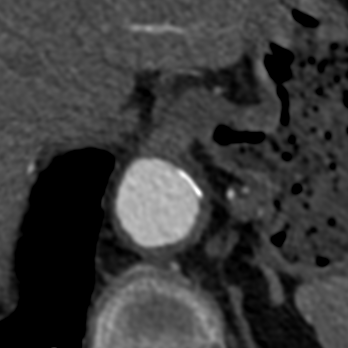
CT angiogram of the aorta, axial slice.
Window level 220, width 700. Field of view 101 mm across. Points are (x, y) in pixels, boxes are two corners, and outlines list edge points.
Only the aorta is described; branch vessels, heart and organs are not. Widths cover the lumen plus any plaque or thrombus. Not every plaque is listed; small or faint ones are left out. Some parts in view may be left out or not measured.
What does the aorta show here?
Aorta: outline (152, 157) (182, 161) (211, 201) (206, 231) (194, 243) (171, 254) (134, 250) (115, 224) (115, 205) (124, 178) (139, 161)
- finding: not aneurysmal, dissected or narrowed
- size: about 28 mm across
- lumen: outline (143, 159) (166, 163) (171, 168) (167, 174) (172, 174) (197, 201) (192, 224) (181, 238) (143, 245) (122, 224) (117, 212) (120, 187) (127, 173)
- non-calcified plaque or thrombus: (175, 164), on the anterior side; outline (207, 199) (211, 201) (211, 219) (206, 231) (178, 252) (138, 252) (117, 231) (115, 218) (119, 217) (143, 246) (173, 242) (189, 231) (198, 205), along the posterior wall
- wall calcification: (197, 191), on the left anterior side